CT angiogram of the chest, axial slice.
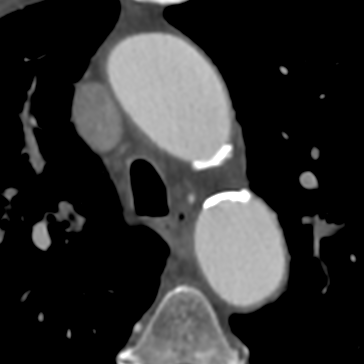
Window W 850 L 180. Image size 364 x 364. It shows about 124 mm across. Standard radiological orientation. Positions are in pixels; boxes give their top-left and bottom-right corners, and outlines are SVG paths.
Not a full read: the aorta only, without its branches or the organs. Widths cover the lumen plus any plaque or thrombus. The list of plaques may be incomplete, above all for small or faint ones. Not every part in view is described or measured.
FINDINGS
Ascending aorta x1=109 y1=34 x2=233 y2=172: no aneurysm, dissection or stenosis, cut lengthwise, about 31 mm wide. Calcified plaque: (x=225, y=149).
Descending aorta x1=195 y1=189 x2=282 y2=303: no aneurysm, dissection or stenosis, about 29 mm wide, cut at a slant. Calcified plaque: (x=211, y=201), along the anterior wall.
IMPRESSION
No aneurysm, dissection or stenosis here. Atherosclerosis, with calcified plaque.